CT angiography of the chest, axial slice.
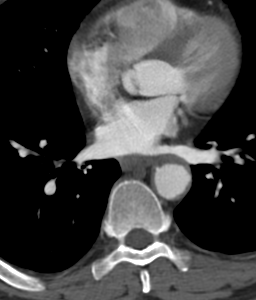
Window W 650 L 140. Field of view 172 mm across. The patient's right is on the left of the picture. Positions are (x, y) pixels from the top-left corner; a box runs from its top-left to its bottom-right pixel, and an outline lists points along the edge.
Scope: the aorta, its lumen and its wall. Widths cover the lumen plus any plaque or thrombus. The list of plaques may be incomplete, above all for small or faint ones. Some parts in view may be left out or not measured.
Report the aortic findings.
Descending aorta outline (169, 159) (181, 160) (186, 165) (189, 175) (186, 191) (181, 196) (174, 198) (168, 198) (161, 195) (154, 183) (155, 170): not aneurysmal, dissected or narrowed, about 26 mm across. Non-calcified plaque or thrombus: (178, 162), along the anterior wall.